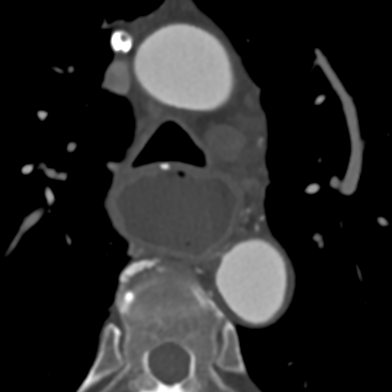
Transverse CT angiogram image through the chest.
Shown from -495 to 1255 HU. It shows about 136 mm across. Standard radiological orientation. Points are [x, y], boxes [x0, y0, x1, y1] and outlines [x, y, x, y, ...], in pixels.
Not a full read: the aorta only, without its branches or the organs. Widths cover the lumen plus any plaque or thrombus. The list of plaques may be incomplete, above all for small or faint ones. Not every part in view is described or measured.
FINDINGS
Ascending aorta [133, 24, 232, 110]: not aneurysmal, dissected or narrowed, about 33 mm across.
Descending aorta [216, 238, 287, 322]: not aneurysmal, dissected or narrowed, measuring 29 by 25 mm.
Summary:
No aneurysm, dissection or stenosis here.